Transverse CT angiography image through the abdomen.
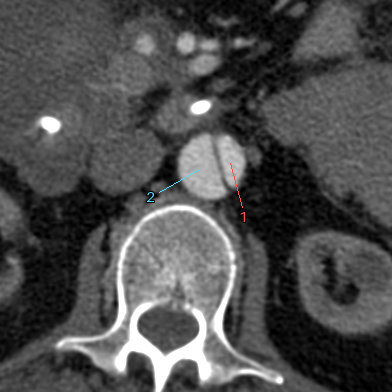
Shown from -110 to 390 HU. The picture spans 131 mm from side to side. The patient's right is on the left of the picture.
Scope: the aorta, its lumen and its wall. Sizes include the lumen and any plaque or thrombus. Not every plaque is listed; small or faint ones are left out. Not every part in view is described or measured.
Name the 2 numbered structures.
1. True lumen of the abdominal aorta.
2. False lumen of the abdominal aorta.
Dissection of the abdominal aorta.